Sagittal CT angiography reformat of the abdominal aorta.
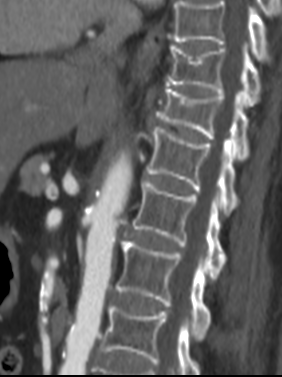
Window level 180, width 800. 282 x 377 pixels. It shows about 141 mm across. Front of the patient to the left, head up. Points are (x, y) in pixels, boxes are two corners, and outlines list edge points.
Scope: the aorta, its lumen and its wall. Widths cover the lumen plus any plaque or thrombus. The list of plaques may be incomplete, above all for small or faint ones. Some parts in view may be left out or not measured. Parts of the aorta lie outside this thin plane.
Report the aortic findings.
Abdominal aorta outline (118, 156) (132, 164) (129, 175) (133, 178) (121, 212) (125, 223) (116, 242) (112, 285) (85, 374) (59, 374) (85, 265) (83, 242) (88, 231) (81, 214) (91, 187) (99, 183) (95, 177) (104, 168) (99, 162): not aneurysmal, dissected or narrowed, up to about 19 mm wide on this picture. Contrast-filled lumen: (99, 269). Non-calcified plaque or thrombus: (107, 163); (115, 248); (121, 219). Calcified plaque: (88, 211).